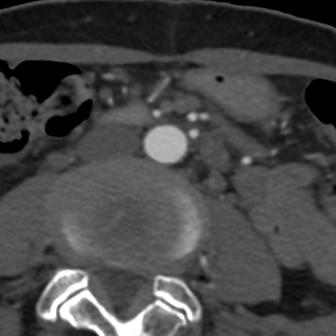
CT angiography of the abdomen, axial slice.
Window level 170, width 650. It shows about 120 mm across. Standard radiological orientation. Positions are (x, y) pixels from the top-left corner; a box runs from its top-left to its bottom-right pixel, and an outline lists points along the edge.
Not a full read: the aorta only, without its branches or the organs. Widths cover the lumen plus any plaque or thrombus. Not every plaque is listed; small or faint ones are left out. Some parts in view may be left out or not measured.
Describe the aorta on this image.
[{"segment": "abdominal aorta", "location": "(144, 125)-(187, 163)", "finding": "single lumen, without aneurysm or stenosis", "size": "16 x 14 mm", "lumen": "near 300 HU"}]